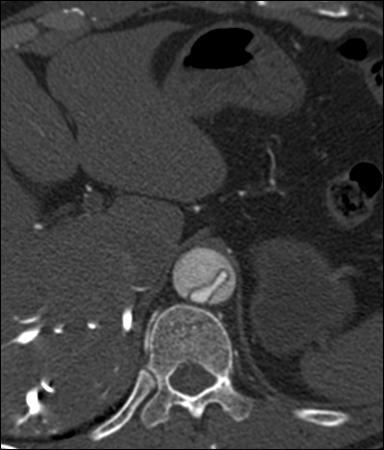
Transverse CT angiogram image through the aorta.
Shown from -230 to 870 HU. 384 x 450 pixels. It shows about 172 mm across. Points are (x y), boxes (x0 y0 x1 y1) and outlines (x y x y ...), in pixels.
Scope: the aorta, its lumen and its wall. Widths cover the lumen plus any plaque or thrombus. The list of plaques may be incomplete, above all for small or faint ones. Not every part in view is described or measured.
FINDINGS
Aorta (173 248 234 303): dissection, 29 x 25 mm. True lumen: (201 294), on the posterior side, about 540 HU. False lumen: (190 271), nearly circumferential, near 380 HU.
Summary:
Dissection of the aorta.